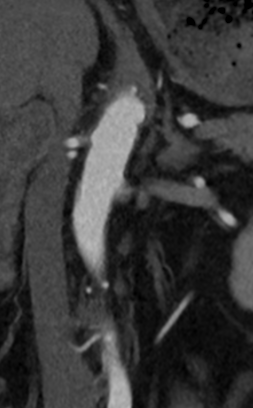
CT angiography of the abdomen, coronal view.
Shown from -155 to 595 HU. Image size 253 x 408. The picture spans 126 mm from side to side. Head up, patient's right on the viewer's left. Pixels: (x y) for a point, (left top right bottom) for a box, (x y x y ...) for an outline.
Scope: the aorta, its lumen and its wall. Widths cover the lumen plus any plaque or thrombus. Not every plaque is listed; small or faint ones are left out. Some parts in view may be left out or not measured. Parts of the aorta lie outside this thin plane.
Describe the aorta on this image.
Abdominal aorta outline (121 93 134 93 143 105 144 116 136 124 132 151 126 161 128 169 121 174 121 190 109 202 111 212 104 222 107 235 101 244 100 266 92 267 81 253 73 212 92 147 90 137 105 110): single lumen, without aneurysm or stenosis, only partly in this plane.